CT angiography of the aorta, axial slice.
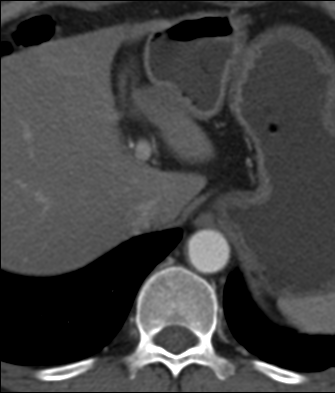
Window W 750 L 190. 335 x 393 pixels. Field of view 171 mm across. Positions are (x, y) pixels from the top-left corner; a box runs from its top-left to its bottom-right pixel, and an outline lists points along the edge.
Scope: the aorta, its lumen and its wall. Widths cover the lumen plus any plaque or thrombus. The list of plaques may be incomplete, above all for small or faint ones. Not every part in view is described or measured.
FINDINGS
Aorta outline (200, 231) (218, 232) (226, 241) (228, 256) (226, 262) (219, 269) (214, 271) (198, 270) (186, 260) (186, 244): no aneurysm, dissection or stenosis, measuring 23 by 21 mm. Patent lumen: near 320 HU.
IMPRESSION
No aneurysm, dissection or stenosis here.